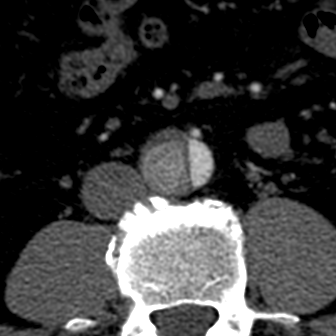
CT angiogram of the abdomen, axial slice.
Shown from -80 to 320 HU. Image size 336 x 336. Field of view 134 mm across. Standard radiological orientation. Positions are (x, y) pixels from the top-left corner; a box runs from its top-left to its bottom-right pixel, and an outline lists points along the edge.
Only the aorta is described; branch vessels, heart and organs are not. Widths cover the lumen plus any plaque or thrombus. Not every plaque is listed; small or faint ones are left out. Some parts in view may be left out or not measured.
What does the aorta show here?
[{"segment": "abdominal aorta", "location": "(143, 133)-(212, 194)", "finding": "dissection", "size": "measuring 28 by 25 mm", "true lumen": "outline (190, 139) (202, 143) (212, 158) (211, 175) (195, 187) (190, 179), on the left side", "false lumen": "outline (163, 143) (175, 144) (182, 149) (180, 154) (184, 157) (185, 172) (177, 178) (179, 184) (174, 188) (175, 191) (168, 194) (165, 190) (162, 192) (157, 184) (152, 186) (143, 173) (146, 153), along the right wall, near 110 HU", "non-calcified wall material": "outline (165, 133) (184, 133) (190, 136) (186, 157) (181, 154) (183, 143) (176, 144) (174, 140) (163, 142) (147, 151) (145, 149) (156, 136), on the anterior side; (180, 190), on the posterior side"}]